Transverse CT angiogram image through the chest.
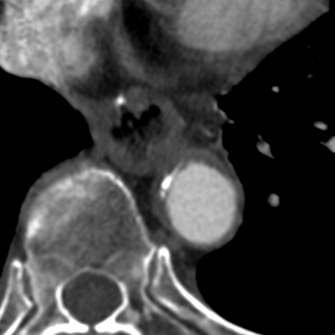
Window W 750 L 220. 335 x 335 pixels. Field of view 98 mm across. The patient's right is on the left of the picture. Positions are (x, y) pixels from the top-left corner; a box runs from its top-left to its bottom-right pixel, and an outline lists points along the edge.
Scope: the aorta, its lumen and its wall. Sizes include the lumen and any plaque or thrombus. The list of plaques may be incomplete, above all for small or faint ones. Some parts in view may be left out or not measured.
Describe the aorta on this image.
[{"segment": "descending aorta", "location": "(159, 157)-(236, 243)", "finding": "not aneurysmal, dissected or narrowed", "size": "26 x 22 mm", "wall calcification": "(165, 184), on the right anterior side"}]